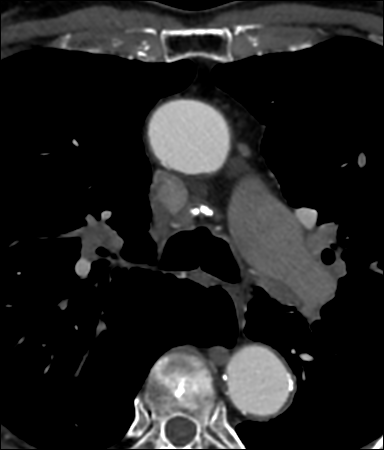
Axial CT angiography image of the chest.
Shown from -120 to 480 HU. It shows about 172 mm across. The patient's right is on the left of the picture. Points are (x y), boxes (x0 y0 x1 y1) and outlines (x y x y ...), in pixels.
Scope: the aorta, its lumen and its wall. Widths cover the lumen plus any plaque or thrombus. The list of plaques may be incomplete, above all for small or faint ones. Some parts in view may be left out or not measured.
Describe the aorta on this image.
[{"segment": "ascending aorta", "location": "(149 99 230 174)", "finding": "borderline calibre; not dissected or narrowed", "size": "about 36 mm across"},
{"segment": "descending aorta", "location": "(222 345 294 416)", "finding": "mildly dilated", "size": "measuring 33 by 30 mm", "wall calcification": "(225 377), along the right wall; (290 387), on the left side"}]